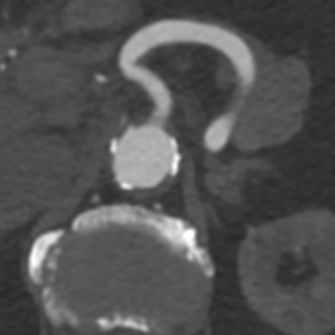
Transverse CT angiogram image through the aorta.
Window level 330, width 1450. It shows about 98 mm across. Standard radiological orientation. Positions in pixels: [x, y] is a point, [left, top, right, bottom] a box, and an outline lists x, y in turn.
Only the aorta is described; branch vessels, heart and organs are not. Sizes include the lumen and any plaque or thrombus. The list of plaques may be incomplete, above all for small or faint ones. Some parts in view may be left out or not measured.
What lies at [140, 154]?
Contrast-filled lumen of the aorta.
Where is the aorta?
[111, 123, 179, 189].
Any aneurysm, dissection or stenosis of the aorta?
Single lumen, without aneurysm or stenosis.
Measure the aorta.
Measuring 22 by 18 mm.
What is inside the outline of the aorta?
Contrast-filled lumen: [140, 154], about 590 HU. Wall calcification: [174, 161], on the left side.